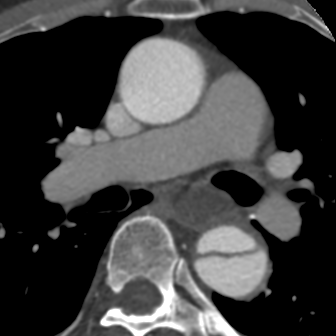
CT angiogram of the chest, axial slice.
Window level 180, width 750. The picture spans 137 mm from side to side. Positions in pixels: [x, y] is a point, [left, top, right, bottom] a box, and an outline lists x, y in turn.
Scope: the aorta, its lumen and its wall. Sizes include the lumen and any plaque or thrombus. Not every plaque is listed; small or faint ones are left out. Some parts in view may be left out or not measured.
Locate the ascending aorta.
Outline [154, 38, 185, 45, 196, 55, 203, 68, 200, 95, 193, 107, 175, 120, 163, 123, 135, 118, 125, 107, 120, 93, 123, 65, 128, 55, 140, 43].
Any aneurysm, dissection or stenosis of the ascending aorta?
Not aneurysmal, dissected or narrowed.
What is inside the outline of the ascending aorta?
Lumen: near 350 HU.
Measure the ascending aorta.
Diameter about 34 mm.
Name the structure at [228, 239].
True lumen of the descending aorta.
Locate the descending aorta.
Outline [227, 220, 244, 221, 251, 225, 266, 243, 264, 273, 259, 283, 244, 295, 226, 295, 216, 290, 202, 279, 196, 268, 199, 240, 214, 225].
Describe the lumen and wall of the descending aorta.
True lumen: [228, 239], on the anterior side. False lumen: outline [257, 251, 266, 255, 264, 273, 259, 283, 244, 295, 226, 295, 216, 290, 202, 279, 196, 268, 198, 261, 211, 256, 228, 259], on the posterior side, near 340 HU. Non-calcified wall material: outline [227, 220, 244, 221, 251, 225, 262, 236, 267, 252, 257, 250, 250, 253, 255, 248, 254, 239, 234, 225, 219, 224], on the left anterior side.
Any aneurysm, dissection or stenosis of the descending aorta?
Dissected, with a true and a false lumen.
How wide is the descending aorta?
About 30 mm across.
The ascending aorta is spared here and on the rest of the scan: Stanford type B.